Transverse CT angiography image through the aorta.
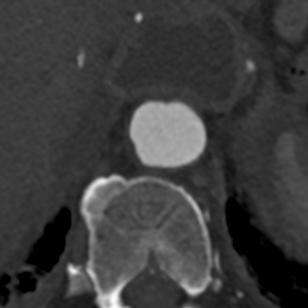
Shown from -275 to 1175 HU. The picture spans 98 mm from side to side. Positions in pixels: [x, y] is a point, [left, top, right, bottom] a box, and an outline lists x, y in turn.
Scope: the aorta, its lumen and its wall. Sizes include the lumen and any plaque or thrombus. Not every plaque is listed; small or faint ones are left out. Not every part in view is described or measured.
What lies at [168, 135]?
Contrast-filled lumen of the aorta.
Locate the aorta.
[124, 101, 205, 171].
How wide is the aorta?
27 x 23 mm.
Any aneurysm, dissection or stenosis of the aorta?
Not aneurysmal, dissected or narrowed.
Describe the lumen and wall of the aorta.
Contrast-filled lumen: about 640 HU. Non-calcified plaque or thrombus: [129, 145], on the right side.